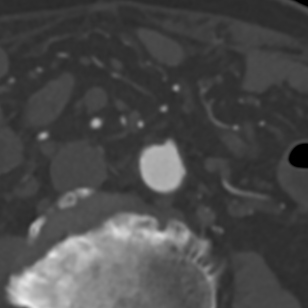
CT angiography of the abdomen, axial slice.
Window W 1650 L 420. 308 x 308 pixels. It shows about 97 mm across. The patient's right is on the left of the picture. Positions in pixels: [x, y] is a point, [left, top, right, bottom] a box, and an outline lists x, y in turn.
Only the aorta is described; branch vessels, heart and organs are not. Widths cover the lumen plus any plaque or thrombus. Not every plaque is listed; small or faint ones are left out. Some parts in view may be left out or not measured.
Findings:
Abdominal aorta [139, 143, 186, 191]: single lumen, without aneurysm or stenosis, about 15 mm across. Contrast-filled lumen: near 690 HU.
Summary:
No aneurysm, dissection or stenosis here.